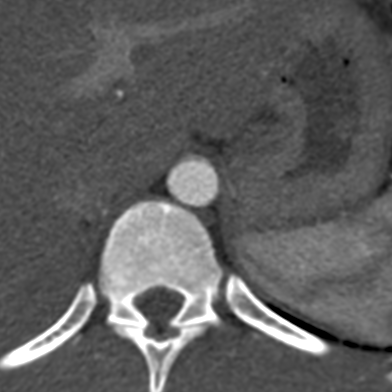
CT angiography of the aorta, axial slice.
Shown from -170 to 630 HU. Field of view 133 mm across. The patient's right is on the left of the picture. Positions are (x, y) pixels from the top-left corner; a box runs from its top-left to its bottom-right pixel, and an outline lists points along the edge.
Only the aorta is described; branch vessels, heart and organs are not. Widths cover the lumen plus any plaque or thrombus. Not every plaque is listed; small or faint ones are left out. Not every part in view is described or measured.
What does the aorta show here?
Aorta: (169, 159)-(216, 205)
- finding: unremarkable
- size: about 16 mm across